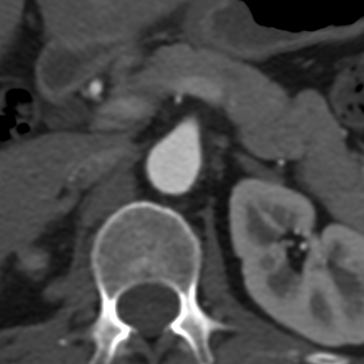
CT angiography of the abdomen, axial slice.
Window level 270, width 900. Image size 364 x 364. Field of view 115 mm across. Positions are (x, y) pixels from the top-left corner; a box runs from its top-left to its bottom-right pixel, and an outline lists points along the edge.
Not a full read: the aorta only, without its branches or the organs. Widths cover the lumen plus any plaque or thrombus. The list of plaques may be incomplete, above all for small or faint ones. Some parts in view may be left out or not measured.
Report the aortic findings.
Abdominal aorta: outline (169, 134) (180, 134) (199, 147) (199, 169) (184, 192) (162, 192) (147, 175) (151, 149)
- finding: no aneurysm, dissection or stenosis
- size: 19 x 17 mm
- contrast-filled lumen: about 440 HU